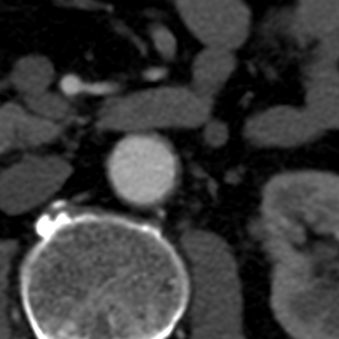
Axial CT angiogram image of the abdomen.
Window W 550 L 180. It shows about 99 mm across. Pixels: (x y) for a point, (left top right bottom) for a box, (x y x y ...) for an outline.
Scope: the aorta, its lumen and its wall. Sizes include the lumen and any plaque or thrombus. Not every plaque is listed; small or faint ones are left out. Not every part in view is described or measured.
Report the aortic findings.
Abdominal aorta (111 140 172 201): no aneurysm, dissection or stenosis, 19 x 18 mm. Patent lumen: near 250 HU.